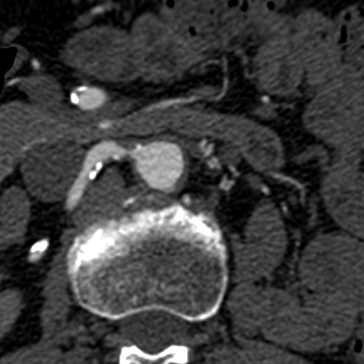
Axial CT angiogram image of the abdomen.
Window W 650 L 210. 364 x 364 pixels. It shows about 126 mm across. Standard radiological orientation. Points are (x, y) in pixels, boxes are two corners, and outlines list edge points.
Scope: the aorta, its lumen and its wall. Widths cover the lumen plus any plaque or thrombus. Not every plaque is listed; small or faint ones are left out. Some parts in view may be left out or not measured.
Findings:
Abdominal aorta (129, 139)-(188, 194): not aneurysmal, dissected or narrowed, about 21 mm across. Patent lumen: outline (160, 141) (174, 143) (182, 155) (182, 171) (174, 184) (166, 189) (151, 187) (137, 169) (137, 159) (129, 155) (130, 149) (143, 151) (147, 143), near 310 HU. Non-calcified wall material: (142, 183), on the right posterior side; (182, 179), on the left posterior side.
Conclusion:
No aneurysm, dissection or stenosis here. Atherosclerosis, with non-calcified plaque or thrombus.